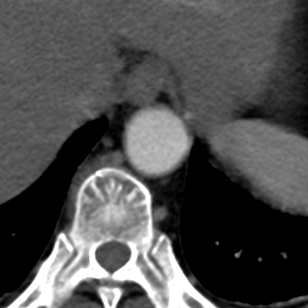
Transverse CT angiogram image through the aorta.
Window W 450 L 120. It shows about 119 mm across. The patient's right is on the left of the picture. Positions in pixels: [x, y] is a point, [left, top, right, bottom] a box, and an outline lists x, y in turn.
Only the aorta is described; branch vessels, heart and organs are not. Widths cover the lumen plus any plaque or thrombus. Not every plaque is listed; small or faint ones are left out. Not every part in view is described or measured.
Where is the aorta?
[128, 109, 185, 174].
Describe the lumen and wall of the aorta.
Contrast-filled lumen: about 200 HU.
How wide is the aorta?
Diameter about 24 mm.
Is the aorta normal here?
Single lumen, without aneurysm or stenosis.